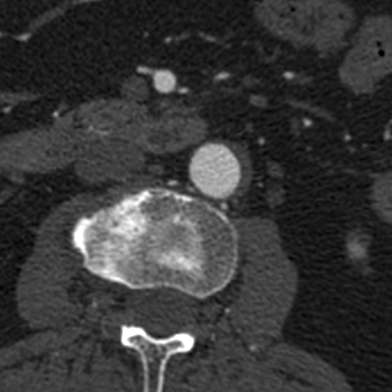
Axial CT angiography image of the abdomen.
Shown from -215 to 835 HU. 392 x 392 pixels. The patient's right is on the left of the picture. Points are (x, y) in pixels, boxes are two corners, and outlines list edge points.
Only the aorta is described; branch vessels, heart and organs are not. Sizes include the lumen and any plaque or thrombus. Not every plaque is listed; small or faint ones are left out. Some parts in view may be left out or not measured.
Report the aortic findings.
Abdominal aorta (189, 142)-(249, 197): not aneurysmal, dissected or narrowed. Contrast-filled lumen: outline (208, 144) (222, 144) (223, 149) (236, 158) (237, 167) (232, 170) (238, 172) (238, 181) (222, 197) (203, 193) (189, 169) (198, 150). Non-calcified plaque or thrombus: outline (226, 142) (239, 146) (238, 152) (244, 152) (249, 160) (249, 179) (236, 195) (231, 191) (239, 181) (239, 165) (236, 156) (226, 148), along the left wall.